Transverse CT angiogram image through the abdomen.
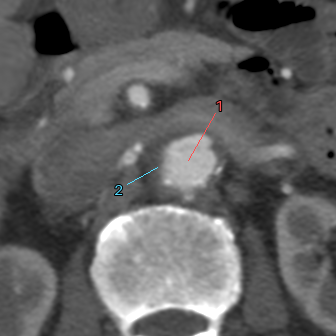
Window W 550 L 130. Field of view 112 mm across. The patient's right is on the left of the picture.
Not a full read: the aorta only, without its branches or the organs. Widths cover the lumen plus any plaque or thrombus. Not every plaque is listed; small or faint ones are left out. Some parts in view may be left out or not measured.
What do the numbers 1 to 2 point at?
1. Contrast-filled lumen of the abdominal aorta.
2. Wall thickening in the abdominal aorta.
Non-enhancing wall thickening of the abdominal aorta.